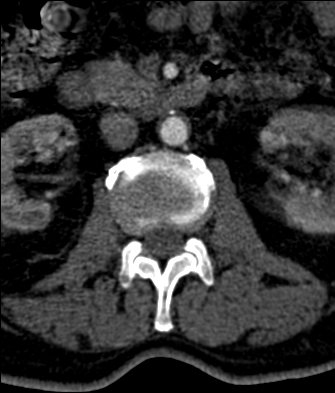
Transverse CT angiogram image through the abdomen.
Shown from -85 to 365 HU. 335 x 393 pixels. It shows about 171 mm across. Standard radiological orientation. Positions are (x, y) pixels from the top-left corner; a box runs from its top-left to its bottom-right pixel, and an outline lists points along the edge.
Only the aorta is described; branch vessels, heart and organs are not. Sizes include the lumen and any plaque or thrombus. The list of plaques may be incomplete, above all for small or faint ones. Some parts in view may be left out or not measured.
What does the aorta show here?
Abdominal aorta outline (169, 109) (183, 113) (189, 123) (188, 135) (181, 143) (169, 144) (161, 136) (159, 120): not aneurysmal, dissected or narrowed, 18 x 16 mm. Lumen: outline (171, 117) (176, 117) (186, 127) (186, 138) (181, 143) (169, 144) (161, 136) (162, 124).